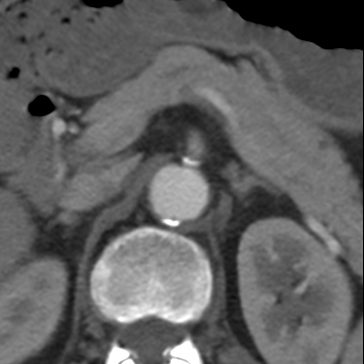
Transverse CT angiogram image through the abdomen.
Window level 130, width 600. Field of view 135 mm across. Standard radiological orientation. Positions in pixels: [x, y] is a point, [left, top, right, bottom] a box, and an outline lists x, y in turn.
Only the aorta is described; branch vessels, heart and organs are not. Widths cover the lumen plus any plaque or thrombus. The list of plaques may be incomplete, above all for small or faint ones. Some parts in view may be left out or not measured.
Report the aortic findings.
Abdominal aorta: [152, 167, 206, 229]
- finding: not aneurysmal, dissected or narrowed
- size: measuring 24 by 20 mm
- wall calcification: [169, 222], on the posterior side